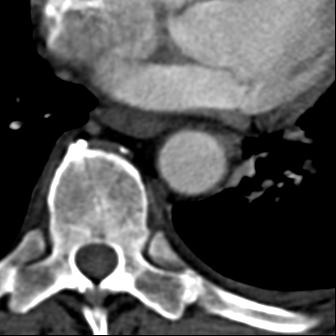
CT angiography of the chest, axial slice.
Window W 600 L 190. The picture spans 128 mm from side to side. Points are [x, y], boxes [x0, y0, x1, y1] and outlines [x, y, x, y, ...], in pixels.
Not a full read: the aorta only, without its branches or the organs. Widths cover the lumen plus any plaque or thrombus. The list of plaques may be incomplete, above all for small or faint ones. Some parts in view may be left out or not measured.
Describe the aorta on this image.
Descending aorta: [160, 132, 224, 193]
- finding: single lumen, without aneurysm or stenosis
- size: diameter about 24 mm